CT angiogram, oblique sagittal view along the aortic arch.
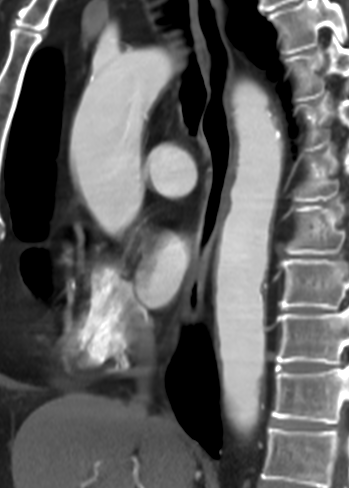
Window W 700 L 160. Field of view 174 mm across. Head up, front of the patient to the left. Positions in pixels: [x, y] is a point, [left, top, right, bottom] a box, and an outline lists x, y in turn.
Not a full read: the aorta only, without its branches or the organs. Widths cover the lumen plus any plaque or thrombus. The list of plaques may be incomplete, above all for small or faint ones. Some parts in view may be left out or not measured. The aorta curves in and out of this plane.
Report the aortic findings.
Aorta from the ascending part to the arch [71, 46, 171, 208]: single lumen, without aneurysm or stenosis, up to about 34 mm wide on this picture.
Descending thoracic aorta [217, 82, 283, 442]: no aneurysm, dissection or stenosis, up to about 24 mm wide on this picture. Non-calcified wall material: [233, 174]; outline [231, 419, 240, 428, 249, 428, 256, 419, 258, 420, 257, 428, 252, 431, 251, 442, 239, 441, 239, 432, 233, 427]; outline [269, 101, 272, 102, 276, 115, 280, 119, 280, 128, 276, 128, 266, 107]. Calcified plaque: [277, 134].